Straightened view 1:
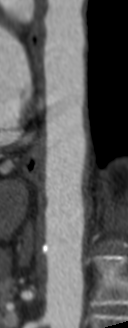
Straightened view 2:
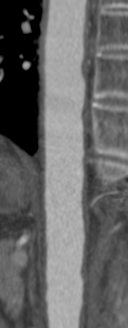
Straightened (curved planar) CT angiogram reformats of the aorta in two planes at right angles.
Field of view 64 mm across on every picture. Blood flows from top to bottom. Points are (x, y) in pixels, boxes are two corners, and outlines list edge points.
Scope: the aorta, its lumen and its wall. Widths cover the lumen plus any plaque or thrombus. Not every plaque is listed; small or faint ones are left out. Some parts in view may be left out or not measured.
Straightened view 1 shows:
Aorta from the descending thoracic part to the abdominal part (39, 0)-(88, 327): no aneurysm, dissection or stenosis, up to about 22 mm wide on this picture. Non-calcified plaque or thrombus: (44, 6); (83, 10). Wall calcification: (45, 248).
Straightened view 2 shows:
Aorta from the descending thoracic part to the abdominal part (39, 0)-(87, 327): no aneurysm, dissection or stenosis, up to about 22 mm wide on this picture. Non-calcified plaque or thrombus: (45, 15); (84, 71).
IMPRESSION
No aneurysm, dissection or stenosis here. Atherosclerosis, with calcified and non-calcified wall material.